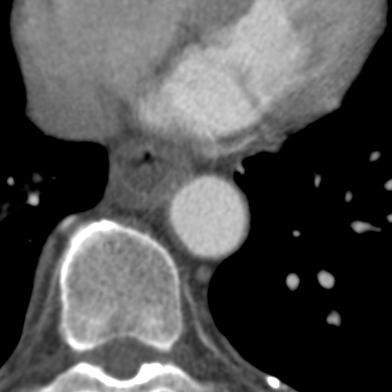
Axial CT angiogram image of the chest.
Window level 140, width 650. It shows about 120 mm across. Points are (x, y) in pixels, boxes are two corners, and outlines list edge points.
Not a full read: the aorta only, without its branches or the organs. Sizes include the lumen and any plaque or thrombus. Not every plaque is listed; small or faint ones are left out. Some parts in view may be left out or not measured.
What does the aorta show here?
[{"segment": "descending aorta", "location": "outline (198, 171) (224, 178) (242, 200) (242, 233) (229, 251) (217, 256) (198, 256) (180, 249) (162, 227) (160, 209) (166, 192) (180, 178)", "finding": "single lumen, without aneurysm or stenosis", "size": "diameter about 26 mm", "lumen": "near 300 HU", "non-calcified wall material": "(165, 216), along the right wall, about 70 HU"}]